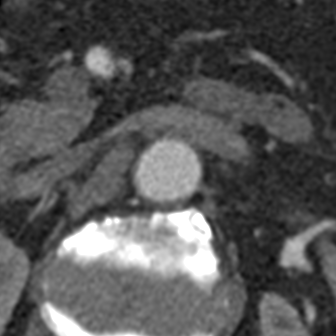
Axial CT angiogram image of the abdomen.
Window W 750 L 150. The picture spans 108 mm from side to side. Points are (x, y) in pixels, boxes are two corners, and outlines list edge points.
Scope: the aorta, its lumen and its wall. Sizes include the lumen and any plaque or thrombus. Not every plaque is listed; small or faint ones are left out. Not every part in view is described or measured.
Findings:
Abdominal aorta outline (164, 140) (186, 144) (198, 163) (196, 186) (175, 199) (153, 199) (141, 191) (136, 180) (141, 156) (155, 142): not aneurysmal, dissected or narrowed, 21 x 19 mm. Contrast-filled lumen: near 270 HU.
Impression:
No aneurysm, dissection or stenosis here.